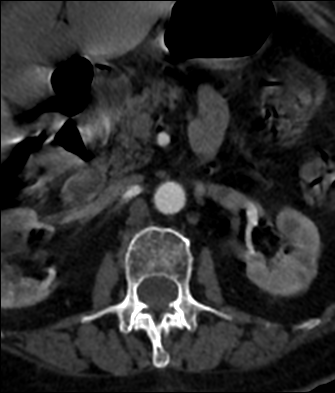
Axial CT angiogram image of the abdomen.
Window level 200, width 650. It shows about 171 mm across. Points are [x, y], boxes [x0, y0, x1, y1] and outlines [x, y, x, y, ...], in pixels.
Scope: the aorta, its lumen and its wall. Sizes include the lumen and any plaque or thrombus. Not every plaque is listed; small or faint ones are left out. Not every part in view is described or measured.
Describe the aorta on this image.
Abdominal aorta: [156, 182, 184, 213]
- finding: single lumen, without aneurysm or stenosis
- size: measuring 16 by 15 mm